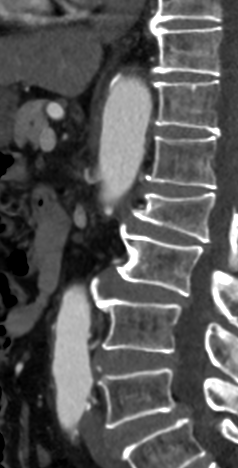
CT angiogram of the abdomen, sagittal view.
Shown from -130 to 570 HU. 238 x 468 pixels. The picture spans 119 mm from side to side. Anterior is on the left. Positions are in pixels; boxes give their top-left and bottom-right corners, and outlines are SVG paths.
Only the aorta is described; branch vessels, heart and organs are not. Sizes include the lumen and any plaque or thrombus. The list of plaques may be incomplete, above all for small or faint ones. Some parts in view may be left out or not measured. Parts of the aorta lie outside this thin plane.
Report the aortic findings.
Aorta from the diaphragm to the abdominal part x1=98 y1=66 x2=151 y2=201: not aneurysmal, dissected or narrowed, up to about 23 mm wide on this picture. Non-calcified wall material: outline M126 66L140 68L147 77V83L145 84L135 76H123L121 68Z; (x=148, y=136).
Abdominal aorta x1=52 y1=287 x2=92 y2=421: no aneurysm, dissection or stenosis, greatest width here about 18 mm.